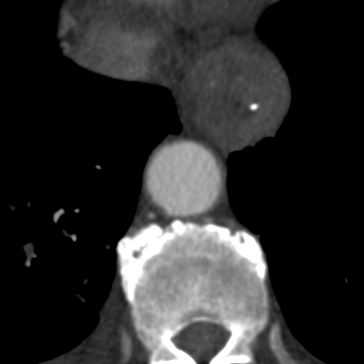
CT angiography of the chest, axial slice.
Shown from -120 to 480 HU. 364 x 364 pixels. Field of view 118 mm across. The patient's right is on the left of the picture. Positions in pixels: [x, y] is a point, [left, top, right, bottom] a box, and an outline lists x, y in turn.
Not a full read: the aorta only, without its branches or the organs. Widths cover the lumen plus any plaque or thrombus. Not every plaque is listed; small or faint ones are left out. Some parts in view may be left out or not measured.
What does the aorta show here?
Descending thoracic aorta: outline [182, 141, 192, 141, 213, 156, 219, 170, 219, 190, 204, 211, 194, 215, 169, 215, 148, 190, 148, 169, 154, 156, 165, 146]
- finding: not aneurysmal, dissected or narrowed
- size: measuring 24 by 23 mm
- patent lumen: about 270 HU